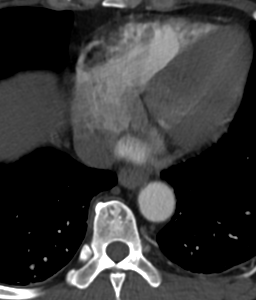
Transverse CT angiogram image through the chest.
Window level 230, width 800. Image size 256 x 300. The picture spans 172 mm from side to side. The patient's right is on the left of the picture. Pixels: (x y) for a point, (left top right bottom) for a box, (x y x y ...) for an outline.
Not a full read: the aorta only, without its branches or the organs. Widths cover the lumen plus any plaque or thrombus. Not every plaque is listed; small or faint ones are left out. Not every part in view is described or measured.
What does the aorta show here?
Descending aorta: (139 182 173 220)
- finding: no aneurysm, dissection or stenosis
- size: 26 x 24 mm